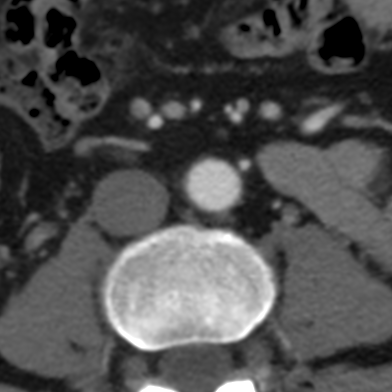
Transverse CT angiogram image through the abdomen.
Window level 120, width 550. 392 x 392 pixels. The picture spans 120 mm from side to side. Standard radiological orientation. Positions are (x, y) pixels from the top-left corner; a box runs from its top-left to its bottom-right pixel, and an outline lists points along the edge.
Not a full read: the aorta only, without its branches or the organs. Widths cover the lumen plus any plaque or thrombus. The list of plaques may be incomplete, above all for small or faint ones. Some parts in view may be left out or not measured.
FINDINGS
Abdominal aorta (189, 162)-(238, 209): normal, diameter about 15 mm. Contrast-filled lumen: about 250 HU.
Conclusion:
Normal aorta here.